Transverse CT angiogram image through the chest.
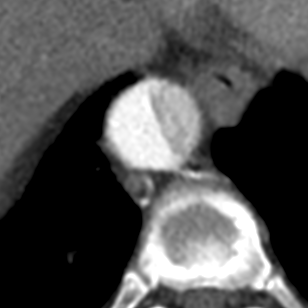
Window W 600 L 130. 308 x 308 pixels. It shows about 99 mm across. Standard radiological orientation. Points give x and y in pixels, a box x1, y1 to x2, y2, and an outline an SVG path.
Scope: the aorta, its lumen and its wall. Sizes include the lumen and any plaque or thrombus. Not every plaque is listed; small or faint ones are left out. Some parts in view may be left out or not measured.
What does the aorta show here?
[{"segment": "descending aorta", "location": "x1=107 y1=79 x2=199 y2=170", "finding": "dissection", "size": "30 x 30 mm", "true lumen": "outline M163 81L182 87L193 98L199 113V134L183 161L169 151L152 104L155 90Z, on the left side, about 260 HU", "false lumen": "(x=137, y=138), along the right wall, about 400 HU"}]